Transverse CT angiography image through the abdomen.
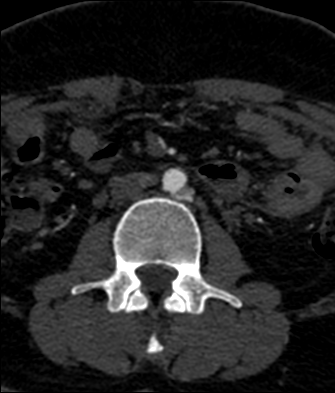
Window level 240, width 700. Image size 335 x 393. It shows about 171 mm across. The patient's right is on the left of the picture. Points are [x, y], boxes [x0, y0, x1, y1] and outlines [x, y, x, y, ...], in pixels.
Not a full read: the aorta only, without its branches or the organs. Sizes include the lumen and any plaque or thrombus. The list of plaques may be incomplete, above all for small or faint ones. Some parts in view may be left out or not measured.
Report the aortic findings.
Abdominal aorta: [164, 170, 184, 190]
- finding: unremarkable
- size: about 11 mm across